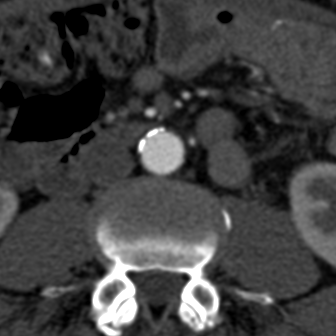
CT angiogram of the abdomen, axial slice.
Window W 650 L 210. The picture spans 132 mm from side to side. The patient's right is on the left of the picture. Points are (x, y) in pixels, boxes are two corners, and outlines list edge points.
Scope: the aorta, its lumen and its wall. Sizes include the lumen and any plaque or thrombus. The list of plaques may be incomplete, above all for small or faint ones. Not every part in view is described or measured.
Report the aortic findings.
Abdominal aorta: outline (154, 127) (163, 127) (181, 143) (183, 162) (174, 171) (153, 171) (137, 151) (139, 141)
- finding: single lumen, without aneurysm or stenosis
- size: measuring 19 by 16 mm
- lumen: outline (162, 134) (174, 136) (181, 143) (183, 152) (176, 169) (168, 166) (169, 171) (156, 172) (146, 165) (143, 155) (149, 147) (148, 139), about 340 HU
- wall calcification: (142, 143), on the right anterior side